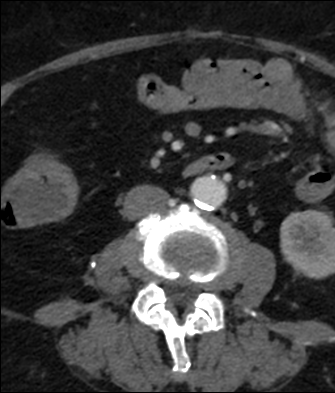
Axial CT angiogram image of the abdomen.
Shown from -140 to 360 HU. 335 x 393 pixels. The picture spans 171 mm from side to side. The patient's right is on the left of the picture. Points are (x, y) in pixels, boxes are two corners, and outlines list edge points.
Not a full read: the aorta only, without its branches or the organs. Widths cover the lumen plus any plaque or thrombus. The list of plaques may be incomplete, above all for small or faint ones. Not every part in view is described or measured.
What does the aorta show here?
Abdominal aorta outline (209, 174) (217, 176) (226, 186) (226, 199) (216, 209) (205, 210) (193, 204) (190, 193) (193, 183) (198, 178): single lumen, without aneurysm or stenosis, measuring 19 by 18 mm. Patent lumen: outline (208, 176) (222, 182) (226, 189) (225, 197) (212, 206) (199, 201) (191, 194) (193, 183) (198, 178), near 210 HU. Wall calcification: (203, 206), along the right posterior wall; (213, 177), on the anterior side.